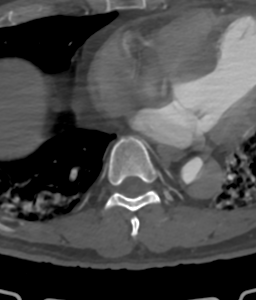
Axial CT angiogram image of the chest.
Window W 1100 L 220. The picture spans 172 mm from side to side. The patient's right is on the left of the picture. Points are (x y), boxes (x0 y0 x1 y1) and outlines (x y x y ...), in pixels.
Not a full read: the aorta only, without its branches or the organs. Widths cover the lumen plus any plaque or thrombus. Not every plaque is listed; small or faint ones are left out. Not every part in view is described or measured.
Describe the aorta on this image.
[{"segment": "descending thoracic aorta", "location": "(182 158 218 196)", "finding": "dissection, with two lumens", "size": "diameter about 26 mm", "true lumen": "(190 170), along the right anterior wall, about 450 HU", "false lumen": "outline (208 162 214 162 218 167 218 185 215 191 209 196 195 196 190 192 189 188 196 179 196 176 202 172), along the left posterior wall, near 120 HU"}]